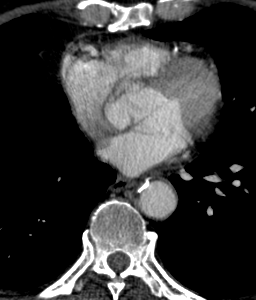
Transverse CT angiography image through the chest.
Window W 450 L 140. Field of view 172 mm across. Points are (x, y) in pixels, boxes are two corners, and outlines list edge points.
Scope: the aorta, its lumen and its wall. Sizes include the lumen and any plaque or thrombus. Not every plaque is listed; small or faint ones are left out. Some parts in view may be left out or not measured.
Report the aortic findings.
Descending aorta (137, 177)-(176, 216): not aneurysmal, dissected or narrowed, measuring 28 by 26 mm. Patent lumen: outline (152, 182) (161, 182) (167, 185) (174, 195) (175, 204) (173, 209) (162, 216) (149, 215) (142, 209) (142, 203) (140, 202) (142, 191) (149, 187). Calcified plaque: (145, 185), on the right anterior side.